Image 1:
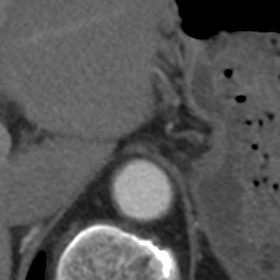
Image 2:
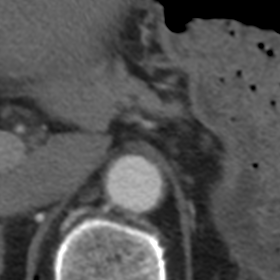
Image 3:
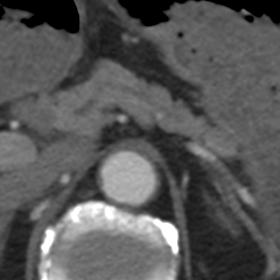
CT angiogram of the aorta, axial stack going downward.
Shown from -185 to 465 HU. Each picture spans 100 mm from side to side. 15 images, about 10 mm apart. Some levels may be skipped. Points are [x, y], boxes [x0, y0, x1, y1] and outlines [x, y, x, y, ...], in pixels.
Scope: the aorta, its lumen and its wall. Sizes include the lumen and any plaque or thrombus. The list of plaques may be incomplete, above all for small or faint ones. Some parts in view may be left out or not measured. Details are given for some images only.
Image 3. Aorta [103, 152, 153, 202]: not aneurysmal, dissected or narrowed, diameter about 18 mm.
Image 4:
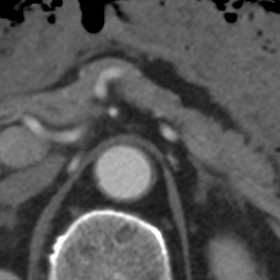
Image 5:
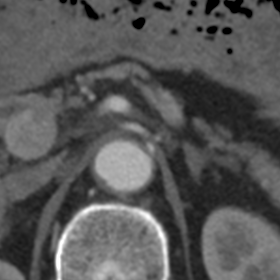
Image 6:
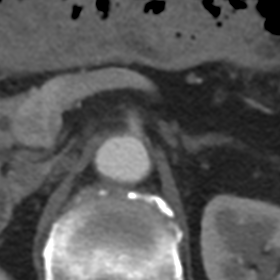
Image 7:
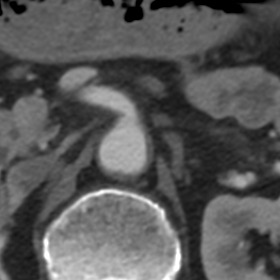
Image 7. Abdominal aorta [102, 126, 144, 170]: not aneurysmal, dissected or narrowed, about 16 mm across.
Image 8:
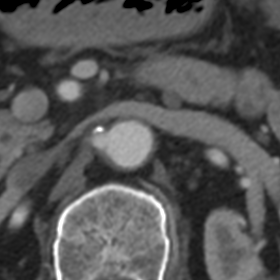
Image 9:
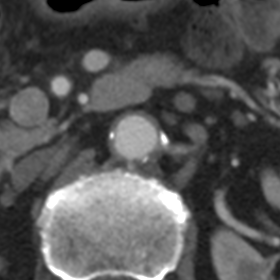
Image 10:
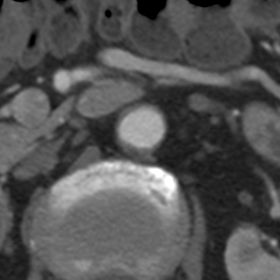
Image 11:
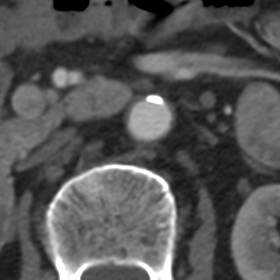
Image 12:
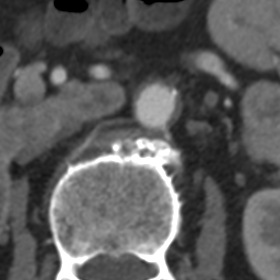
Image 8. Abdominal aorta [102, 122, 149, 164]: single lumen, without aneurysm or stenosis, diameter about 16 mm.
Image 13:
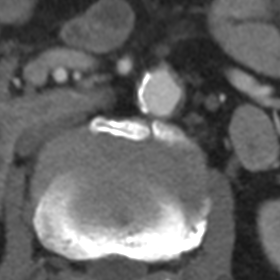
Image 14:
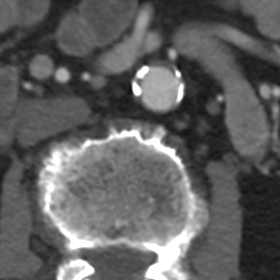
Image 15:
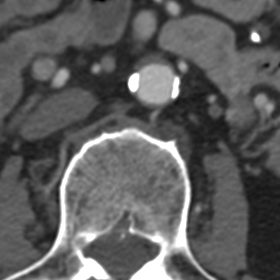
Image 14. Abdominal aorta [132, 68, 183, 108]: not aneurysmal, dissected or narrowed, short axis about 14 mm (oblique cut). Wall calcification: [136, 90], along the right wall; [144, 70], on the right anterior side; [180, 95], on the left side.
Conclusion:
No aneurysm, dissection or stenosis on these images. Atherosclerosis, with aortic wall calcification.